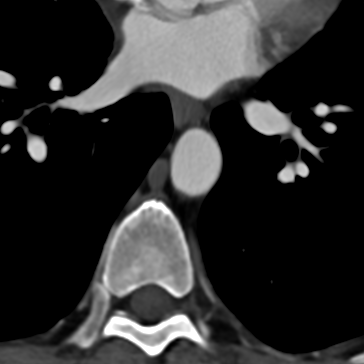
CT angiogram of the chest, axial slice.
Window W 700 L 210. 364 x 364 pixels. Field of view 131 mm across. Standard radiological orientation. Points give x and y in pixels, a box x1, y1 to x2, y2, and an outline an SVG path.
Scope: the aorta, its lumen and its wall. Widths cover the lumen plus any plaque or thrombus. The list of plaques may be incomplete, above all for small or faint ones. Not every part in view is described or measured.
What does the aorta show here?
Descending thoracic aorta: x1=171 y1=128 x2=220 y2=194
- finding: single lumen, without aneurysm or stenosis
- size: about 18 mm wide, cut at a slant
- contrast-filled lumen: near 330 HU